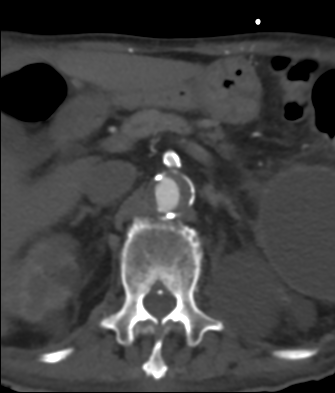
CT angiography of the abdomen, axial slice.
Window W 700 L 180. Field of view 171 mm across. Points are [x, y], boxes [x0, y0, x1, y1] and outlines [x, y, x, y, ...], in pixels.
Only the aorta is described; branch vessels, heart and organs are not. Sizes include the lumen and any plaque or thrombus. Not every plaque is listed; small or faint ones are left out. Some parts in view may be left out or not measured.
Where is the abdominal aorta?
[147, 166, 194, 219].
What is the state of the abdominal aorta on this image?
Stenosis.
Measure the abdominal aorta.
About 26 mm across.
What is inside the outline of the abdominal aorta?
Contrast-filled lumen: outline [166, 177, 175, 183, 178, 198, 177, 203, 171, 209, 164, 211, 157, 204, 156, 187], taking 30% of the vessel's area. Non-calcified wall material: outline [151, 180, 157, 183, 155, 198, 157, 209, 164, 212, 161, 216, 153, 214, 147, 206, 147, 189], on the right side; outline [165, 170, 176, 172, 180, 180, 188, 187, 186, 204, 189, 208, 184, 213, 173, 209, 178, 203, 178, 187, 164, 173], on the left side. Calcified plaque: [158, 177], on the right anterior side; [170, 215], on the posterior side.